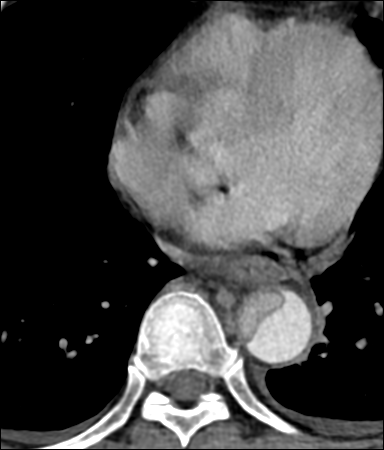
Axial CT angiogram image of the chest.
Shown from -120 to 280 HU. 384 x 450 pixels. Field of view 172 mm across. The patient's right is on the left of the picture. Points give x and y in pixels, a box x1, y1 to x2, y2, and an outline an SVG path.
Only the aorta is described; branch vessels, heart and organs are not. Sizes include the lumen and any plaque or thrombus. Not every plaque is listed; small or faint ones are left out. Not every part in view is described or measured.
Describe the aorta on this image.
Descending aorta: x1=240 y1=291 x2=311 y2=362
- finding: dissected, with a true and a false lumen
- size: about 32 mm across
- true lumen: outline M260 294H278V302L267 312L258 310L256 324L249 335H245L240 329V315L251 300L257 303L260 300Z, on the right anterior side, about 130 HU
- false lumen: (x=282, y=334), about 210 HU